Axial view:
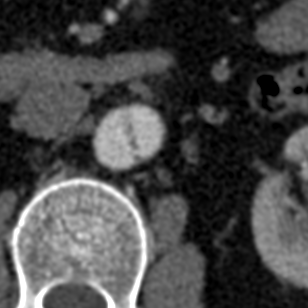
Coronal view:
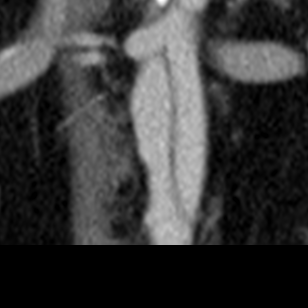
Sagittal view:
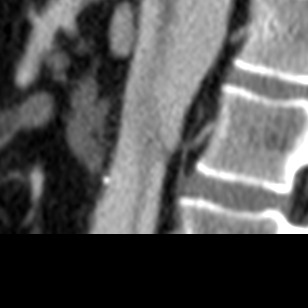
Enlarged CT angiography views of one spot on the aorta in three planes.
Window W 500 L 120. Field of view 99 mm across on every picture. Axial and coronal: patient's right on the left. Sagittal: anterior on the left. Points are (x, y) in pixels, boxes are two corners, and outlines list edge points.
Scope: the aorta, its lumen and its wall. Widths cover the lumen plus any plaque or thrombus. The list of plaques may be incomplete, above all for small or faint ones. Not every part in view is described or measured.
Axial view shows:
Abdominal aorta (96, 107)-(160, 166): dissection, measuring 23 by 18 mm. True lumen: (145, 127), on the left anterior side, about 220 HU. False lumen: outline (115, 111) (126, 115) (127, 122) (122, 124) (124, 132) (130, 135) (128, 145) (135, 150) (128, 166) (103, 162) (96, 149) (98, 128), on the right side, about 210 HU.
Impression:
Dissection of the abdominal aorta.